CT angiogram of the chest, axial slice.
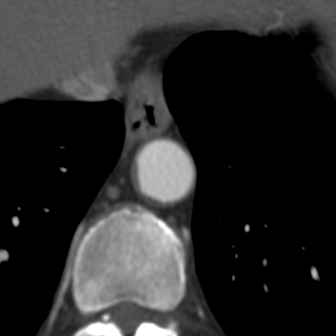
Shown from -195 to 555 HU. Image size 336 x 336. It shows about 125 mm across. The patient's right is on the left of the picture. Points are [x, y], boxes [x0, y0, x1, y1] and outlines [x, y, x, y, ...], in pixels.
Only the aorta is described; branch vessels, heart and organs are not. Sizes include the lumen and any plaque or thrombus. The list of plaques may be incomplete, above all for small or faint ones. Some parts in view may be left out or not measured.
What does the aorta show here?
Descending aorta [137, 140, 192, 201]: no aneurysm, dissection or stenosis, about 22 mm across. Contrast-filled lumen: near 350 HU.